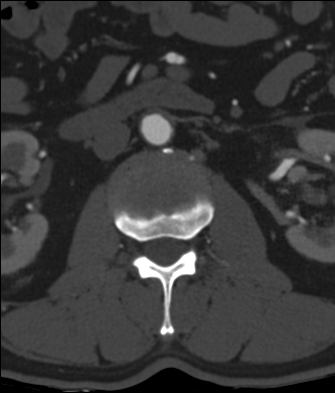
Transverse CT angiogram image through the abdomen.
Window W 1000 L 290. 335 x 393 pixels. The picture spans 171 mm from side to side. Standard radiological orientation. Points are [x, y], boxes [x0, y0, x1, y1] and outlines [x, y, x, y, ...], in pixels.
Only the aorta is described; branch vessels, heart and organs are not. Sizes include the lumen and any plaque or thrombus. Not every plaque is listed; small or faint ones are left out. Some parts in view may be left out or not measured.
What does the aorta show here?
Abdominal aorta [141, 107, 172, 143]: no aneurysm, dissection or stenosis, 19 x 16 mm. Lumen: outline [152, 114, 159, 114, 172, 129, 164, 143, 150, 142, 141, 131, 141, 122, 144, 117]. Non-calcified plaque or thrombus: outline [151, 107, 162, 109, 172, 122, 169, 123, 159, 113, 145, 115, 144, 113], along the anterior wall.